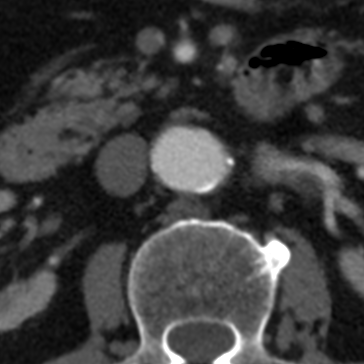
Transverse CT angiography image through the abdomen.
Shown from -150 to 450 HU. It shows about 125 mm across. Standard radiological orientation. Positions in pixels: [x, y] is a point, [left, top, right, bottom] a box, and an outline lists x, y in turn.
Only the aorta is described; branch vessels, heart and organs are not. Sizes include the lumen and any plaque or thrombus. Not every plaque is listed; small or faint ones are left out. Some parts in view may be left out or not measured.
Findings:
Abdominal aorta outline [173, 127, 202, 131, 221, 146, 221, 152, 228, 159, 228, 169, 205, 193, 171, 187, 151, 169, 155, 145]: not aneurysmal, dissected or narrowed, about 22 mm wide, cut at a slant. Wall calcification: [208, 187], along the left posterior wall.
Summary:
No aneurysm, dissection or stenosis here. Calcified plaque.